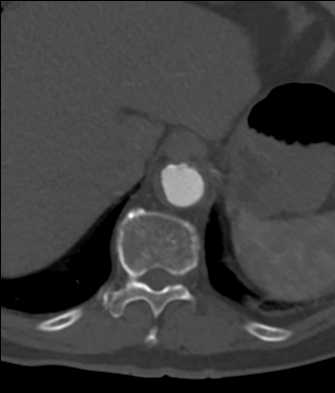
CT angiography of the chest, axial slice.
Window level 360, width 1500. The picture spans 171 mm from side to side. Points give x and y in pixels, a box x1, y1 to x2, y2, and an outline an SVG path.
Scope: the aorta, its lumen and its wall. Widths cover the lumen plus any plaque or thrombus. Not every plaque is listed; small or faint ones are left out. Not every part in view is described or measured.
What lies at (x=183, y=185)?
Patent lumen of the descending aorta.
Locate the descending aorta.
x1=155 y1=161 x2=207 y2=207.
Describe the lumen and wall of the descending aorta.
Patent lumen: outline M170 164H185L199 174L203 188L197 201L180 206L168 200L162 184L161 172Z. Non-calcified wall material: (x=159, y=191), on the right posterior side; (x=200, y=171), on the left anterior side.
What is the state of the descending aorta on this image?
No aneurysm, dissection or stenosis.
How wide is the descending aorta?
Measuring 28 by 24 mm.